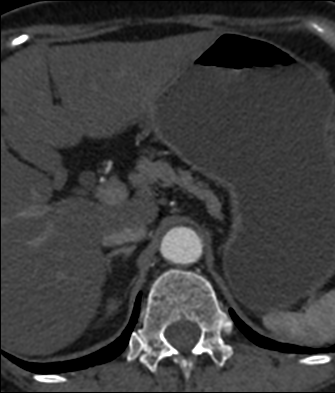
CT angiography of the abdomen, axial slice.
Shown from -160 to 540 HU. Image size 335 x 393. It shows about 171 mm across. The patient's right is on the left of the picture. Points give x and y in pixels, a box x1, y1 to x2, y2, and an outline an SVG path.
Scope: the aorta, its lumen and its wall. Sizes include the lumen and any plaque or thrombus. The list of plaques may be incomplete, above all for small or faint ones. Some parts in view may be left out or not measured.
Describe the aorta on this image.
Abdominal aorta: x1=162 y1=228 x2=201 y2=261
- finding: no aneurysm, dissection or stenosis
- size: 20 x 17 mm